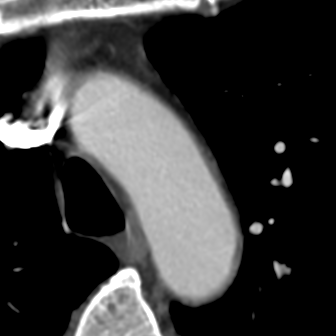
Transverse CT angiography image through the upper chest.
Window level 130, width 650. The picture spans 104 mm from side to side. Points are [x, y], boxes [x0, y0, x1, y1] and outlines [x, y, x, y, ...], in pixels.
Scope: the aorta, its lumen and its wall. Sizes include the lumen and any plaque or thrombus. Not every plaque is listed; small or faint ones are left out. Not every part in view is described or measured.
FINDINGS
Aortic arch outline [82, 86, 143, 94, 185, 131, 216, 186, 233, 229, 229, 269, 216, 287, 204, 294, 183, 294, 167, 282, 132, 195, 121, 179, 82, 145, 73, 130, 73, 100]: no aneurysm, dissection or stenosis, seen along its length, about 25 mm in width. Contrast-filled lumen: near 280 HU.
IMPRESSION
No aneurysm, dissection or stenosis here.